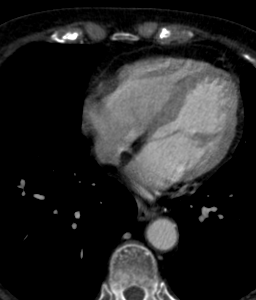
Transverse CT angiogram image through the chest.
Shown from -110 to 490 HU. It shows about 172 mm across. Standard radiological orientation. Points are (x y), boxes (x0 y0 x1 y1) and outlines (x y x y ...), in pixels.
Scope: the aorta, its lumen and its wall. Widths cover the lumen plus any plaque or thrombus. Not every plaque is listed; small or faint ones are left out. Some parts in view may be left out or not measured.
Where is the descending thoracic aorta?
(148 220 175 248).
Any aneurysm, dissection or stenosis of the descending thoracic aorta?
Not aneurysmal, dissected or narrowed.
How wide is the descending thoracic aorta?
About 19 mm across.
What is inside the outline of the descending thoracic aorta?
Patent lumen: near 250 HU.